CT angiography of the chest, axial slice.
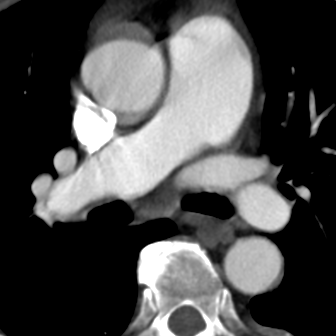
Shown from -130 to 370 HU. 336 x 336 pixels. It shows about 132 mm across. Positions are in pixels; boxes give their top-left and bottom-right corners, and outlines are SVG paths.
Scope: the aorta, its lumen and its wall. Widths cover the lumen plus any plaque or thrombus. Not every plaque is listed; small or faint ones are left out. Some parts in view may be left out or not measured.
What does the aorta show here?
Ascending aorta x1=81 y1=39 x2=164 y2=114: single lumen, without dissection or stenosis; this cut does not show the true width, about 30 mm wide, cut at a slant.
Descending thoracic aorta x1=224 y1=238 x2=280 y2=293: not aneurysmal, dissected or narrowed, measuring 23 by 22 mm.